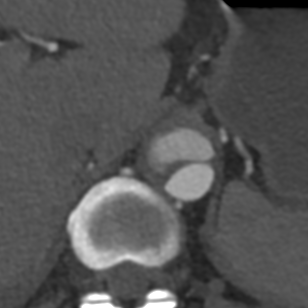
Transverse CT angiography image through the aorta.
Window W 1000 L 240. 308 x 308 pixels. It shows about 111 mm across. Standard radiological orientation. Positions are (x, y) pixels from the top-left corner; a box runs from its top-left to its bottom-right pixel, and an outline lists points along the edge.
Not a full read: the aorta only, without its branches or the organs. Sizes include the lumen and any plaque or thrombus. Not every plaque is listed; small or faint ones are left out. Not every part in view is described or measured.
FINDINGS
Aorta (140, 129)-(212, 200): dissection, with two lumens, 28 x 25 mm. True lumen: outline (196, 159) (203, 160) (212, 168) (210, 186) (198, 198) (178, 200) (167, 188) (179, 170), along the left posterior wall. False lumen: outline (178, 129) (197, 132) (208, 144) (210, 155) (206, 159) (189, 157) (165, 163) (154, 161) (152, 145) (155, 140), along the anterior wall, near 280 HU. Non-calcified plaque or thrombus: (157, 174), along the right wall, about 50 HU.
IMPRESSION
Dissection of the aorta.